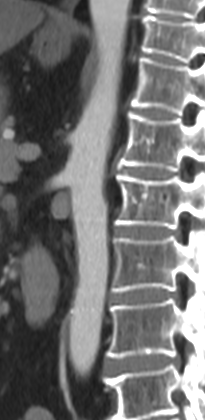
Sagittal CT angiogram reformat of the abdominal aorta.
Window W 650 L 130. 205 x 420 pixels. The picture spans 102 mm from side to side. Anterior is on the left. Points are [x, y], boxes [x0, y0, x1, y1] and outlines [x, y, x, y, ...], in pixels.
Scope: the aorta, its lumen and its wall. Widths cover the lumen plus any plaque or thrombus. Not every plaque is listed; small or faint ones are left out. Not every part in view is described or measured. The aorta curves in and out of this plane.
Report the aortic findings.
Aorta from the descending thoracic part to the abdominal part outline [90, 0, 129, 0, 120, 44, 115, 110, 101, 185, 106, 206, 106, 280, 98, 344, 88, 370, 78, 371, 70, 351, 70, 319, 79, 283, 79, 256, 71, 188, 67, 182, 67, 161, 73, 149, 71, 134, 82, 119, 99, 72, 99, 46]: not aneurysmal, dissected or narrowed, up to about 18 mm wide on this picture.